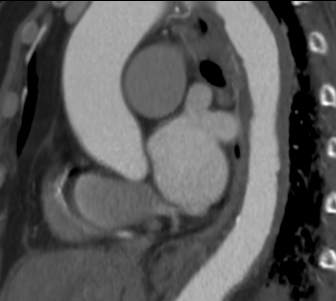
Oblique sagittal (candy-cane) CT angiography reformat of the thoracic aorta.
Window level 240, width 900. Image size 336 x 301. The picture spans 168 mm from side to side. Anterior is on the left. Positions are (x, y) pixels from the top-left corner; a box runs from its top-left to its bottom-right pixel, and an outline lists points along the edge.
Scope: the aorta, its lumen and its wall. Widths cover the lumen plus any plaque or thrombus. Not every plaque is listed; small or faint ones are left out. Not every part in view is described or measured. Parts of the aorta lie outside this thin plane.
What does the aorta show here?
[{"segment": "aorta from the ascending part to the descending thoracic part", "location": "outline (92, 1) (263, 1) (286, 38) (292, 64) (283, 123) (286, 198) (268, 258) (225, 293) (228, 300) (171, 298) (199, 271) (196, 260) (220, 248) (240, 208) (246, 103) (238, 53) (210, 11) (159, 16) (159, 26) (144, 32) (120, 72) (123, 106) (138, 126) (74, 126) (64, 92) (65, 43)", "finding": "no aneurysm, dissection or stenosis", "size": "up to about 30 mm wide on this picture", "lumen": "(98, 57); (261, 61)", "non-calcified wall material": "(170, 11); (246, 98); (285, 71)"}]